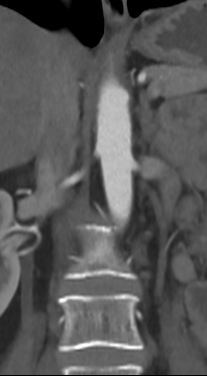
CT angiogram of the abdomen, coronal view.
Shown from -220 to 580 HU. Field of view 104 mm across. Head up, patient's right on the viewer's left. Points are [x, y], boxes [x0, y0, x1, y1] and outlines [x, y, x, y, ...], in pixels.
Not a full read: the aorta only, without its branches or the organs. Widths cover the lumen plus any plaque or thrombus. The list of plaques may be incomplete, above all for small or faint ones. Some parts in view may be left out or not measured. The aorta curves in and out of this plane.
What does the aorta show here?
Abdominal aorta: [97, 86, 130, 217]
- finding: not aneurysmal, dissected or narrowed
- size: up to about 16 mm wide on this picture